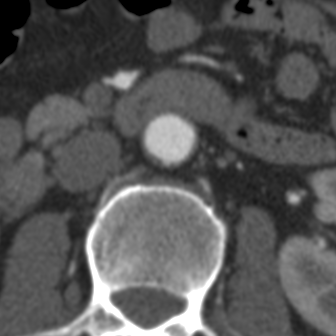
Axial CT angiogram image of the abdomen.
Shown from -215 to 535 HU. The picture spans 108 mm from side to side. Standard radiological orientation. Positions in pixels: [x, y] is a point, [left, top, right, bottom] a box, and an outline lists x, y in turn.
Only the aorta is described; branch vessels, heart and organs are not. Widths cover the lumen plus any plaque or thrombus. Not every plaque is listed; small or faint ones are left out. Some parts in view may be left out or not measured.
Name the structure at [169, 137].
Patent lumen of the abdominal aorta.
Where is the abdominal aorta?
[145, 115, 194, 164].
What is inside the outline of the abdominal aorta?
Patent lumen: about 350 HU.
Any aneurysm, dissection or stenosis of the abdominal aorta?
No aneurysm, dissection or stenosis.
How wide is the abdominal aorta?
17 x 16 mm.